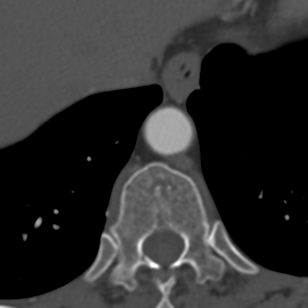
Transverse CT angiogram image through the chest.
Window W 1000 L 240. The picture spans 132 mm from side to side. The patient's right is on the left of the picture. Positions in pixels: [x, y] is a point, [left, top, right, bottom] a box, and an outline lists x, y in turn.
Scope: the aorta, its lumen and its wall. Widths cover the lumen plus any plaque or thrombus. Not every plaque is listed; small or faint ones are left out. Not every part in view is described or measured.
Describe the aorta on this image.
Descending thoracic aorta outline [164, 107, 179, 110, 191, 126, 188, 145, 171, 154, 160, 153, 146, 139, 147, 120]: not aneurysmal, dissected or narrowed, 20 x 20 mm. Contrast-filled lumen: about 400 HU.